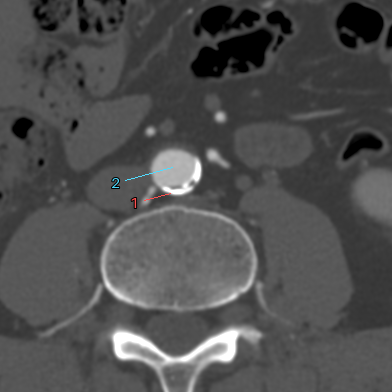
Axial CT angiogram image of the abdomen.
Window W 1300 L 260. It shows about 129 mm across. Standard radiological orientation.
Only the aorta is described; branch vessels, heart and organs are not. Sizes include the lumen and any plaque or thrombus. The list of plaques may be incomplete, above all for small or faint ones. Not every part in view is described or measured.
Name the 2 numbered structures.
1. Calcified plaque in the abdominal aorta.
2. Lumen of the abdominal aorta.
No aneurysm, dissection or stenosis here. Atherosclerosis, with calcified and non-calcified wall material.